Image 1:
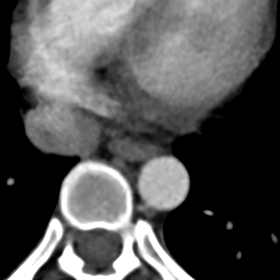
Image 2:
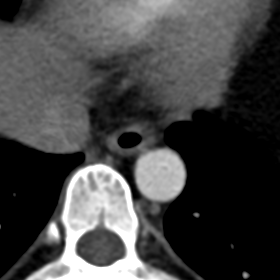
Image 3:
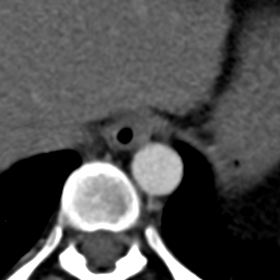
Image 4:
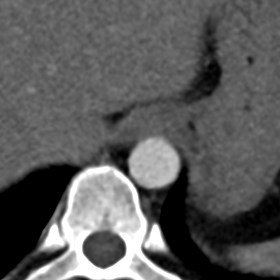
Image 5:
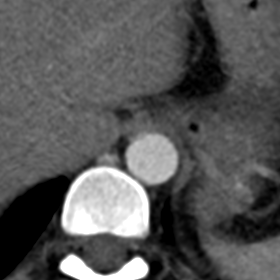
Axial CT angiography series of the aorta from top to bottom.
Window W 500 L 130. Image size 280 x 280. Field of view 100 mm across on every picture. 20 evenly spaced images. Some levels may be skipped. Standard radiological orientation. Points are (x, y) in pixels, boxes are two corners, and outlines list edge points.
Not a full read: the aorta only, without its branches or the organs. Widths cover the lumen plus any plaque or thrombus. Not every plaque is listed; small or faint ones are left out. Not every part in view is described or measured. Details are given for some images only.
Image 5. Aorta outline (137, 134) (161, 134) (173, 144) (177, 164) (170, 177) (161, 182) (146, 182) (132, 174) (127, 165) (127, 150): normal, about 18 mm across.
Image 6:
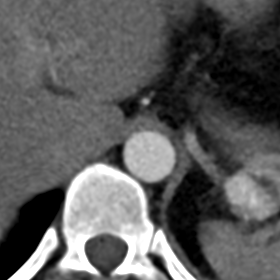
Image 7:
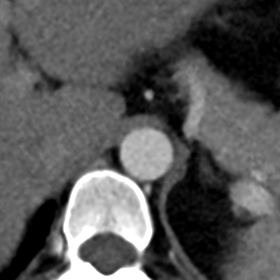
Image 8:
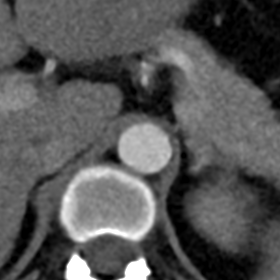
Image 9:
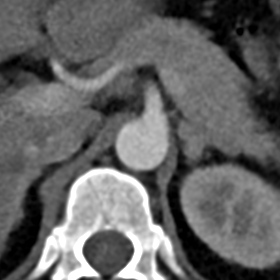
Image 6. Aorta outline (140, 131) (159, 132) (169, 140) (175, 152) (171, 171) (158, 180) (142, 180) (133, 175) (125, 163) (125, 142): normal, 19 x 18 mm.
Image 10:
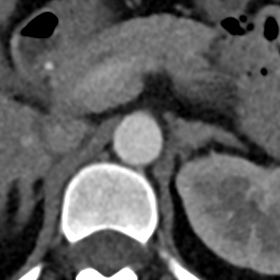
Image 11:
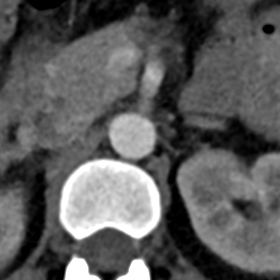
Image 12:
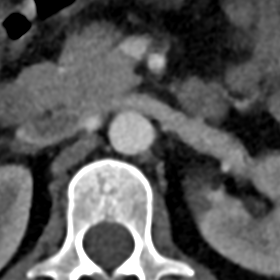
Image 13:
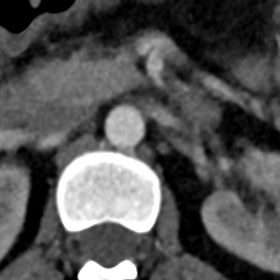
Image 11. Abdominal aorta outline (121, 114) (139, 114) (152, 123) (154, 142) (144, 156) (126, 158) (114, 148) (110, 139) (110, 122): unremarkable, diameter about 17 mm.
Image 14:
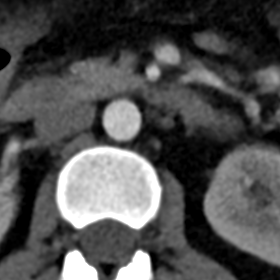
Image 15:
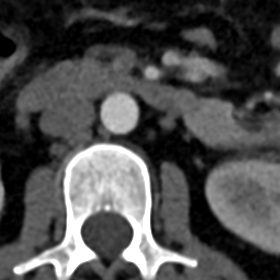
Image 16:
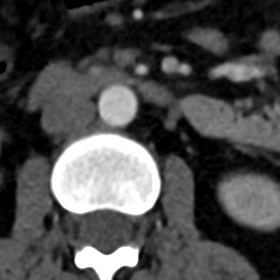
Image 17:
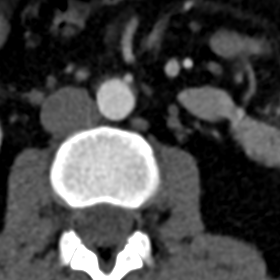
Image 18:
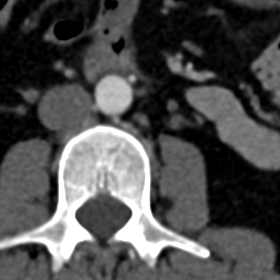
Image 16. Abdominal aorta outline (110, 86) (127, 87) (135, 97) (133, 116) (120, 126) (110, 126) (101, 118) (99, 111) (101, 93): unremarkable, 15 x 13 mm.
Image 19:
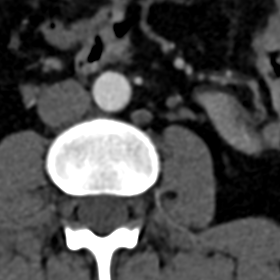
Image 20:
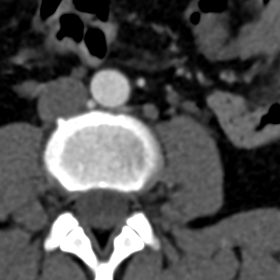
Image 20. Abdominal aorta outline (101, 71) (116, 71) (128, 81) (128, 95) (120, 107) (108, 107) (93, 97) (91, 80): normal, measuring 14 by 13 mm.
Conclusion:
Normal aorta on these images.